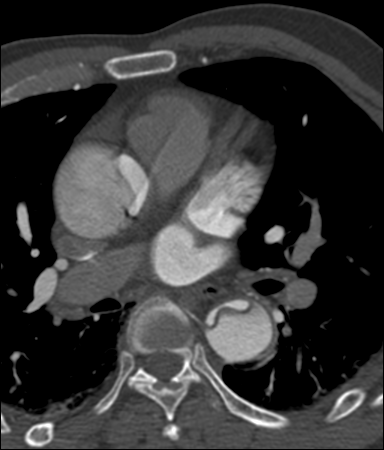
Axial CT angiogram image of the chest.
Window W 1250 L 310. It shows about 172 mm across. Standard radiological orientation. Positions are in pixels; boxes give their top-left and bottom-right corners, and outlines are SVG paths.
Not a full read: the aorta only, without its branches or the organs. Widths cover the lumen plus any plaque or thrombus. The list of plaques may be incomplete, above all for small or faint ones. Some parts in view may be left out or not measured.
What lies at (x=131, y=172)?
True lumen of the proximal ascending aorta.
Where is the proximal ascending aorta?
x1=54 y1=149 x2=144 y2=236.
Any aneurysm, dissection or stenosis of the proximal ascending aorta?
Dissection.
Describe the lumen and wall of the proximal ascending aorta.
True lumen: outline M118 156H125L133 161L143 174V200L131 216H128V207L135 204V197L140 190L129 185L128 179L122 176L117 167V164L121 163Z, along the left wall. False lumen: (x=90, y=194), about 350 HU.
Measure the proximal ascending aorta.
41 x 39 mm.
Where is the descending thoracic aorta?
x1=206 y1=299 x2=272 y2=362.
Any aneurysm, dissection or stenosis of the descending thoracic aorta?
Dissected, with a true and a false lumen.
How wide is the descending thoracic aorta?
Measuring 31 by 28 mm.
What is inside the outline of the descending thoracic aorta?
True lumen: outline M234 299L252 300L253 303L239 312H229L228 308H222L216 313L213 324L206 325V316L213 308Z, on the right anterior side, near 580 HU. False lumen: outline M254 303H258L269 315L272 341L267 349L260 353V357L227 362L209 344L206 329L218 322L219 314H246Z, about 500 HU.
Stanford type A dissection, since it involves the ascending aorta.